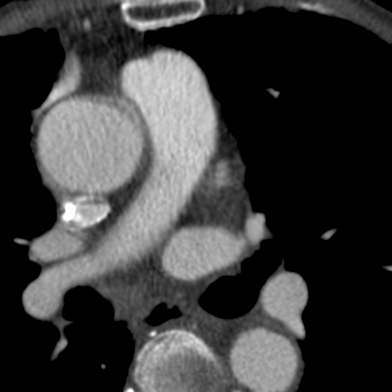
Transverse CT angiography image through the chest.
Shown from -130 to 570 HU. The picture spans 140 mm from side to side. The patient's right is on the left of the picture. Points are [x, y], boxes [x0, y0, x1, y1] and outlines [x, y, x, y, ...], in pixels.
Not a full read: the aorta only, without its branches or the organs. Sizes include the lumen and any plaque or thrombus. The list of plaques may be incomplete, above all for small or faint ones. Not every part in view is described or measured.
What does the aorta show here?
Ascending aorta: outline [70, 98, 122, 100, 138, 116, 140, 155, 132, 172, 114, 188, 106, 191, 63, 188, 41, 161, 41, 123]
- finding: slightly wide (borderline), with no dissection or stenosis
- size: diameter about 36 mm
Descending aorta: outline [257, 320, 284, 324, 303, 345, 305, 368, 291, 391, 242, 391, 227, 375, 225, 352, 229, 341, 241, 327]
- finding: single lumen, without aneurysm or stenosis
- size: partly outside the picture
- patent lumen: [264, 361], near 310 HU
- non-calcified wall material: outline [227, 358, 232, 362, 237, 380, 254, 391, 235, 387, 227, 375], along the right posterior wall; outline [258, 320, 284, 324, 303, 345, 303, 375, 291, 391, 283, 390, 293, 379, 297, 356, 286, 338, 265, 328, 256, 328, 244, 332, 231, 349, 227, 347, 241, 327], along the left anterior wall